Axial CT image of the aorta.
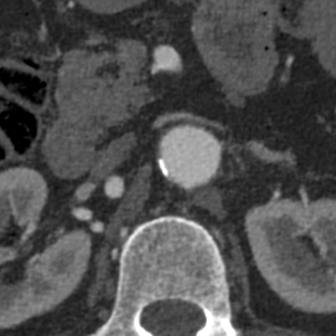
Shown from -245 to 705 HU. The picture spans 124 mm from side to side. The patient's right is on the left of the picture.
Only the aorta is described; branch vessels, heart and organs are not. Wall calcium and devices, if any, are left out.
Conclusion:
This is an arterial-phase CT angiogram. The aortic blood measures about 380 HU. No aneurysm or dissection.